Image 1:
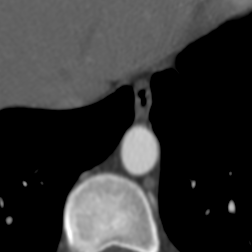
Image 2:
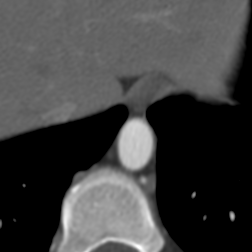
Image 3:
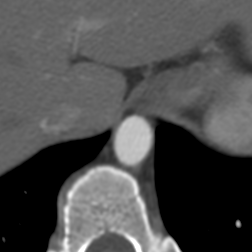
Consecutive axial CT angiogram images running from head to feet.
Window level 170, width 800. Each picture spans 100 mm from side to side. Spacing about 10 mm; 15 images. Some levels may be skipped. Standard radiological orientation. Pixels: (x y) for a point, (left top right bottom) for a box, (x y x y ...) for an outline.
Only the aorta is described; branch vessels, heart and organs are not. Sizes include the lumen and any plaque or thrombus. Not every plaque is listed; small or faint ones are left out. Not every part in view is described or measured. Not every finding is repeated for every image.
Image 2. Aorta outline (130 121 140 121 152 136 149 158 137 169 126 167 119 152 119 135): normal, about 14 mm wide, cut at a slant.
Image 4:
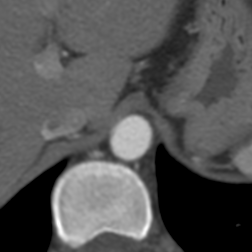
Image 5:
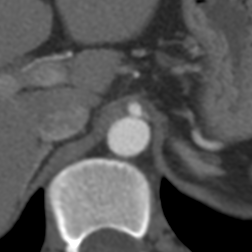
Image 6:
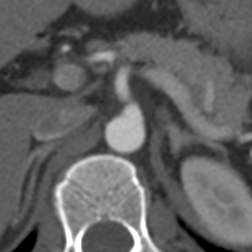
Image 6. Abdominal aorta outline (128 111 140 114 142 137 133 149 118 149 109 142 107 127 116 119 122 119): normal, 16 x 14 mm.
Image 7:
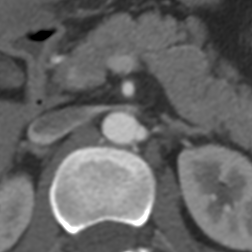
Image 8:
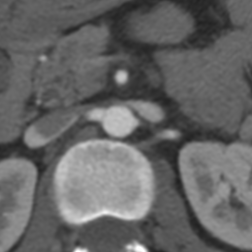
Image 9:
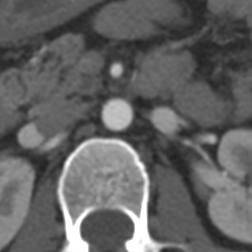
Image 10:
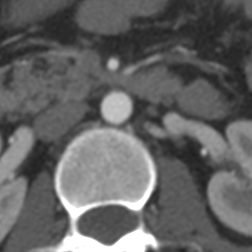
Image 9. Abdominal aorta outline (113 101 122 101 130 111 128 122 121 127 111 127 104 120 104 109): normal, 11 x 11 mm.
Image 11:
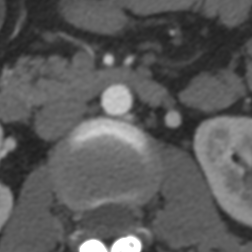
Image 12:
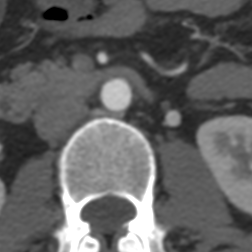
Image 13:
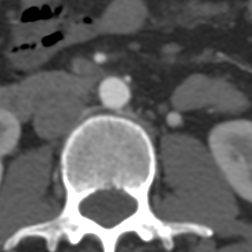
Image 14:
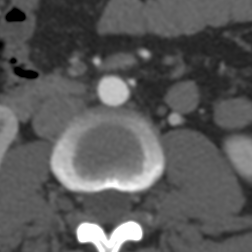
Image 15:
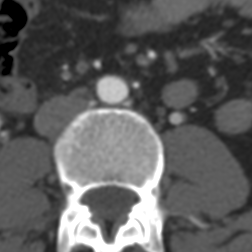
Image 14. Abdominal aorta outline (106 79 118 79 125 86 125 98 122 101 108 103 101 96 101 84): normal, about 10 mm across.
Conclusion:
Normal aorta on these images.